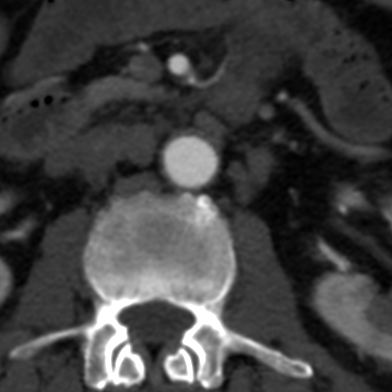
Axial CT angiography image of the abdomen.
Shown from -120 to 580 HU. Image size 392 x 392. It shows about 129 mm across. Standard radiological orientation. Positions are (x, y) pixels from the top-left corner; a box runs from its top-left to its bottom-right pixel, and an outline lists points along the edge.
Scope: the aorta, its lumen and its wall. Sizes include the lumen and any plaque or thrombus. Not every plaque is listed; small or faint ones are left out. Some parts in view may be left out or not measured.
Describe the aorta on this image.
Abdominal aorta outline (179, 138) (196, 138) (214, 152) (214, 171) (201, 184) (179, 184) (166, 169) (164, 153): not aneurysmal, dissected or narrowed, diameter about 16 mm.